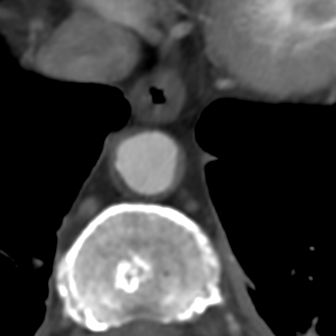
CT angiogram of the aorta, axial slice.
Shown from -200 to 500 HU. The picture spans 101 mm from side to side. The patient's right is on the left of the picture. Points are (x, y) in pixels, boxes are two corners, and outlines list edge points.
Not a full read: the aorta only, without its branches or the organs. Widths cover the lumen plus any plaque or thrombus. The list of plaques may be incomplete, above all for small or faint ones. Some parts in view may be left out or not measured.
Findings:
Aorta (115, 133)-(174, 192): not aneurysmal, dissected or narrowed, about 18 mm across. Patent lumen: near 260 HU.
Conclusion:
No aneurysm, dissection or stenosis here.